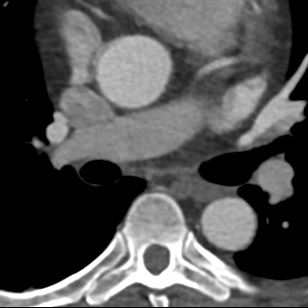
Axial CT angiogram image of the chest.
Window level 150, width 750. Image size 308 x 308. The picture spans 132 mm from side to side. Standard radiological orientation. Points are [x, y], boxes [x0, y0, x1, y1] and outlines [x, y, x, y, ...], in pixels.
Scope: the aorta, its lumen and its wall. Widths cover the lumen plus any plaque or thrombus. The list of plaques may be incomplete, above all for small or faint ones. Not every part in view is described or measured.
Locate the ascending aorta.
Outline [134, 36, 148, 37, 161, 45, 169, 58, 169, 72, 162, 90, 154, 99, 137, 107, 128, 107, 104, 94, 98, 80, 98, 58, 116, 40].
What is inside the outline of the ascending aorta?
Contrast-filled lumen: about 290 HU.
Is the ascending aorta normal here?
Not aneurysmal, dissected or narrowed.
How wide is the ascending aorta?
Measuring 32 by 30 mm.
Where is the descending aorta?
Outline [225, 198, 237, 198, 244, 202, 253, 216, 249, 239, 235, 248, 220, 246, 204, 232, 203, 216, 206, 209, 212, 203].
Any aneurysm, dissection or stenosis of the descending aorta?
Unremarkable.
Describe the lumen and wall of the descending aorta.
Contrast-filled lumen: about 270 HU.
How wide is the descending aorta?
22 x 22 mm.